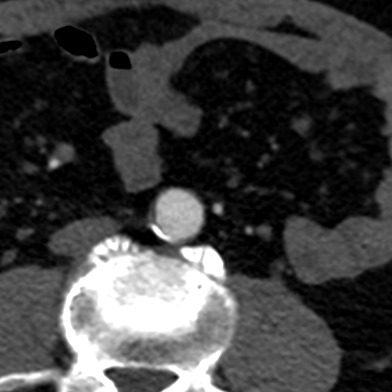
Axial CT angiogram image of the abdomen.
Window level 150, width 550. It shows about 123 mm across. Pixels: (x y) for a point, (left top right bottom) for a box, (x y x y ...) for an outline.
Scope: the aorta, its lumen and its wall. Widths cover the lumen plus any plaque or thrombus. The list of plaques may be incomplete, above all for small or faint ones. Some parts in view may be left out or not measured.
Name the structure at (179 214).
Patent lumen of the abdominal aorta.
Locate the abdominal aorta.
(147 190 202 239).
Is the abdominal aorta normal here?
No aneurysm, dissection or stenosis.
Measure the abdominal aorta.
Diameter about 16 mm.
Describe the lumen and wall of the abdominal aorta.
Patent lumen: outline (169 190 187 193 202 211 197 228 187 236 177 238 164 232 158 221 158 201). Non-calcified wall material: (152 212), on the right side, near 20 HU. Calcified plaque: (158 232), along the right posterior wall.